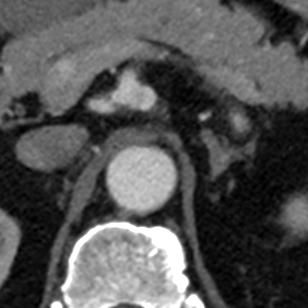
Transverse CT angiogram image through the abdomen.
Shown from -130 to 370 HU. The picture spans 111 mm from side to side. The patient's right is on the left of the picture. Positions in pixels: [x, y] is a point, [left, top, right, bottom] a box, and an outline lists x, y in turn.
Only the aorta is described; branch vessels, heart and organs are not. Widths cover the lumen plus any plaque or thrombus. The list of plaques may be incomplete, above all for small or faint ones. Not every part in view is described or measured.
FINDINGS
Abdominal aorta [108, 148, 173, 210]: single lumen, without aneurysm or stenosis, measuring 24 by 23 mm.
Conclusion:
No aneurysm, dissection or stenosis here.